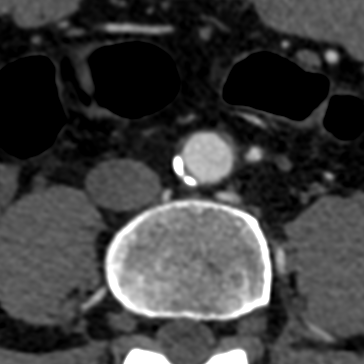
CT angiography of the abdomen, axial slice.
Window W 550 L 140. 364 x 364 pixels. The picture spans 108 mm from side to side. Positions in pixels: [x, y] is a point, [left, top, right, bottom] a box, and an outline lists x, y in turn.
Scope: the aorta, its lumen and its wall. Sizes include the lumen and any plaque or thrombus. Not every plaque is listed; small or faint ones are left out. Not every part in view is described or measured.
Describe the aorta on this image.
[{"segment": "abdominal aorta", "location": "[174, 129, 237, 187]", "finding": "single lumen, without aneurysm or stenosis", "size": "short axis about 14 mm (oblique cut)", "contrast-filled lumen": "outline [200, 134, 214, 134, 230, 150, 228, 170, 213, 180, 200, 180, 199, 174, 188, 168, 183, 154, 186, 145], near 250 HU", "non-calcified wall material": "outline [216, 129, 224, 131, 237, 146, 235, 161, 231, 159, 231, 150, 214, 133], along the left anterior wall", "calcified plaque": "[178, 165], along the right posterior wall"}]